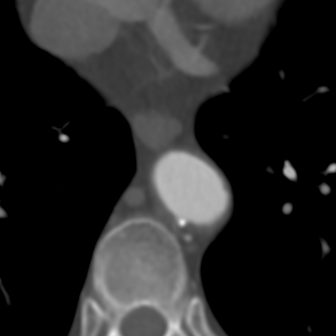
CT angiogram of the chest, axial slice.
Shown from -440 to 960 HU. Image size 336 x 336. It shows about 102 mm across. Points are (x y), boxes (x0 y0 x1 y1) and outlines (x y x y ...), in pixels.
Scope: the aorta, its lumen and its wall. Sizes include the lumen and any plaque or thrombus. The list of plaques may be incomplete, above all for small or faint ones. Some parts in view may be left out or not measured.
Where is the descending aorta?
(154 152 226 224).
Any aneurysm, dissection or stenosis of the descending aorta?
No aneurysm, dissection or stenosis.
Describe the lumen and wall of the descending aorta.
Contrast-filled lumen: about 540 HU. Calcified plaque: (182 222), along the posterior wall.
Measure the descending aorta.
Short axis about 19 mm (oblique cut).